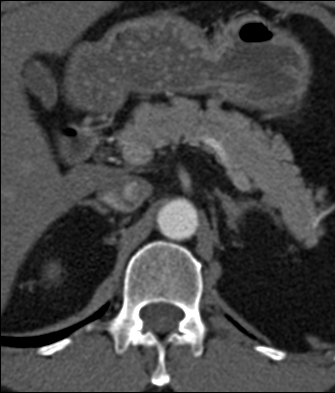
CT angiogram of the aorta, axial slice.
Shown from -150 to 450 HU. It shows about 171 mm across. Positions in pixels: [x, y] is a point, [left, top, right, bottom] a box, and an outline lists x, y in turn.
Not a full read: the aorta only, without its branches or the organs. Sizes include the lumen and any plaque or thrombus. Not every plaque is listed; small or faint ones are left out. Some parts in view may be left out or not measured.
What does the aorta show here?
[{"segment": "aorta", "location": "[156, 203, 197, 240]", "finding": "single lumen, without aneurysm or stenosis", "size": "measuring 22 by 19 mm"}]